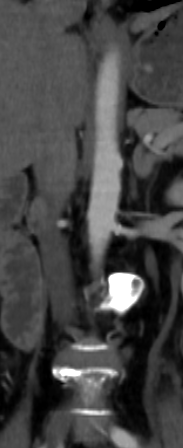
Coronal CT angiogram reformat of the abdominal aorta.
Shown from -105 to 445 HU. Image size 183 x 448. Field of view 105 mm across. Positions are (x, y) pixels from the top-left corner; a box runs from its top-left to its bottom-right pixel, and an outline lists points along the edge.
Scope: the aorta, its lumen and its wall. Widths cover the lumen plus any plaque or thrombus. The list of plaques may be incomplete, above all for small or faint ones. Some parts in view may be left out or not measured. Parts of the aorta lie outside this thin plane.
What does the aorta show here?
Aorta from the diaphragm to the abdominal part: outline (109, 60) (114, 60) (115, 69) (112, 138) (114, 151) (117, 153) (121, 165) (117, 170) (118, 190) (112, 225) (105, 238) (101, 240) (100, 252) (94, 252) (89, 212) (93, 199) (97, 142) (100, 138) (98, 135) (97, 111) (99, 90) (101, 88) (101, 72)
- finding: no aneurysm, dissection or stenosis
- size: cut off-center by this plane